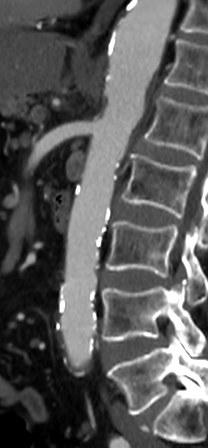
Sagittal CT angiography reformat of the abdominal aorta.
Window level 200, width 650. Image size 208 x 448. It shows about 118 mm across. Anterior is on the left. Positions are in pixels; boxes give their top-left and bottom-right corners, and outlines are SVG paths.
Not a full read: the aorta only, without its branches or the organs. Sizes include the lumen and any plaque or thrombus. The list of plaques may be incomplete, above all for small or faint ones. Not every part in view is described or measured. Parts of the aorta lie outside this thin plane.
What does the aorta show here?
Aorta from the descending thoracic part to the abdominal part outline M131 0L177 4L148 100L115 172L96 269L93 309L99 344L82 367H74L64 360L56 329L69 215L89 152L91 121L106 105L111 33Z: mild dilatation near the diaphragm, up to about 30 mm wide on this picture. Non-calcified plaque or thrombus: (x=123, y=14). Wall calcification: (x=62, y=305); (x=91, y=347); (x=98, y=243); (x=108, y=214); (x=111, y=44); (x=131, y=5).